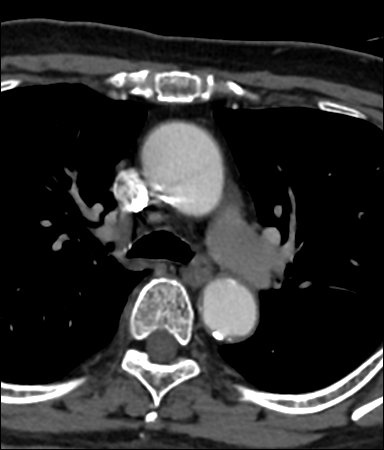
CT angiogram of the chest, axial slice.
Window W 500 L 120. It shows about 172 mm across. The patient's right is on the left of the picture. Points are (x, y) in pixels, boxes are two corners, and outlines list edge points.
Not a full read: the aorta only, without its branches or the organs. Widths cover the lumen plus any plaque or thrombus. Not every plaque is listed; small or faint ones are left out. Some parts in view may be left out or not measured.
Findings:
Ascending aorta (143, 123)-(222, 215): not aneurysmal, dissected or narrowed, short axis about 34 mm (oblique cut).
Descending aorta (198, 278)-(257, 341): no aneurysm, dissection or stenosis, about 28 mm across. Patent lumen: outline (222, 278) (234, 279) (252, 295) (255, 320) (249, 332) (228, 335) (212, 326) (206, 319) (203, 305) (204, 290) (210, 282), about 230 HU. Calcified plaque: (216, 335), along the posterior wall.
Impression:
No aneurysm, dissection or stenosis here. Atherosclerosis, with calcified plaque.